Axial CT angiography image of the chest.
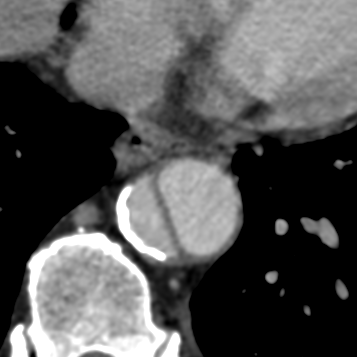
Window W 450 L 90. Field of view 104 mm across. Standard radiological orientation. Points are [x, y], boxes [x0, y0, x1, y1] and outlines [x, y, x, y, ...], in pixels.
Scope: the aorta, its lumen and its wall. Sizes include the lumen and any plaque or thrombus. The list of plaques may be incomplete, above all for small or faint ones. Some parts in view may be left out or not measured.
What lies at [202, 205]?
False lumen of the descending aorta.
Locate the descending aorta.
Outline [175, 161, 215, 165, 231, 181, 236, 193, 236, 221, 234, 230, 214, 252, 180, 252, 169, 261, 159, 261, 141, 254, 122, 235, 117, 225, 117, 198, 127, 184, 155, 177].
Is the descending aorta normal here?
Dissected, with a true and a false lumen.
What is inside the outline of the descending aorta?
True lumen: outline [143, 177, 149, 178, 162, 225, 176, 251, 174, 256, 168, 257, 162, 249, 143, 242, 131, 228, 138, 216, 131, 214, 127, 198, 133, 184], on the right side. False lumen: outline [175, 161, 215, 165, 231, 181, 236, 196, 234, 230, 210, 254, 187, 252, 177, 237, 170, 209, 159, 189, 159, 175], on the left side, about 180 HU. Calcified plaque: [121, 208], on the right side.
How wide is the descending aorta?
Measuring 36 by 28 mm.